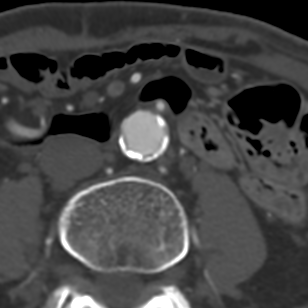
Transverse CT angiography image through the abdomen.
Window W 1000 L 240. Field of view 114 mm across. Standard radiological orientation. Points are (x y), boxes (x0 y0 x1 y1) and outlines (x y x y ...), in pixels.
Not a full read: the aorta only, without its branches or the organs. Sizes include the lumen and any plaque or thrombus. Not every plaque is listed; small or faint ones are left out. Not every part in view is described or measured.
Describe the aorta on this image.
Abdominal aorta (119 109 170 161): single lumen, without aneurysm or stenosis, diameter about 20 mm. Contrast-filled lumen: outline (138 109 152 109 162 116 158 121 165 131 166 141 152 155 147 156 137 146 130 148 128 139 119 135 119 128 128 126 133 121 132 113). Calcified plaque: (131 154), along the posterior wall; (160 121), on the left side.